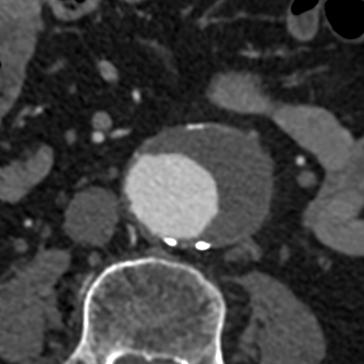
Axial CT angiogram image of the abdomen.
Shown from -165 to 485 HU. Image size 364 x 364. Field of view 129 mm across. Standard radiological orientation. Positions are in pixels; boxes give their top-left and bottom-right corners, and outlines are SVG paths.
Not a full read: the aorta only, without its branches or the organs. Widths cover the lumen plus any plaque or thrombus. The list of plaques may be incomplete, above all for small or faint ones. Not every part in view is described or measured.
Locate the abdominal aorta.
Outline M177 125L232 127L246 134L266 157L270 169V199L260 220L246 234L209 249L165 245L150 241L144 235L125 203L123 179L142 148L156 134Z.
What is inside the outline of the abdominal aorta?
Contrast-filled lumen: outline M143 155L186 157L203 168L213 180L217 210L196 235L160 236L152 232L131 208L133 203L125 191L127 177Z, on the right side, about 300 HU. Non-calcified wall material: (x=152, y=237), on the right posterior side; outline M177 125L188 133L219 125L229 136L237 129L260 148L270 169V199L246 234L215 246L198 238L192 246L178 243L207 225L218 210V195L210 174L190 158L141 152L156 134Z, on the left side. Wall calcification: (x=171, y=242), along the right posterior wall; (x=201, y=245), along the posterior wall.
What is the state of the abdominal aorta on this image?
Aneurysmal dilatation.
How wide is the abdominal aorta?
Short axis about 44 mm (oblique cut).